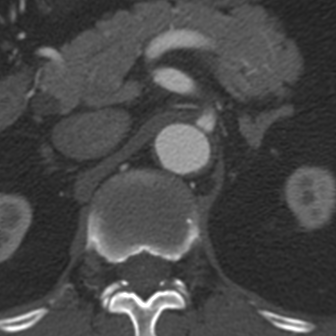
CT angiography of the aorta, axial slice.
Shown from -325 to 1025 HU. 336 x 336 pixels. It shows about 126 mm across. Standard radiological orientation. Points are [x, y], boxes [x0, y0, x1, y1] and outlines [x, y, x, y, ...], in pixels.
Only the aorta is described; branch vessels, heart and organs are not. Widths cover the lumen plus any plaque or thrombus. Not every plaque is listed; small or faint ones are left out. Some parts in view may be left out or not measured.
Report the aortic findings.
Aorta: [155, 124, 208, 172]
- finding: single lumen, without aneurysm or stenosis
- size: about 19 mm across
- lumen: about 500 HU